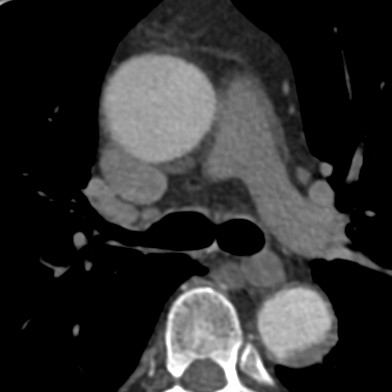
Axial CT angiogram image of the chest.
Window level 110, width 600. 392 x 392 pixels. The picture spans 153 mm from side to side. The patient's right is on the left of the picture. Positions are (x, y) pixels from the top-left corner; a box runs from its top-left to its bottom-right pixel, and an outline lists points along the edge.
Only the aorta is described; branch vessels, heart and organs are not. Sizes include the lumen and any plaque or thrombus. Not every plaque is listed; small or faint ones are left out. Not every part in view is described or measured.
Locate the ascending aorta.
Outline (144, 56) (169, 56) (191, 64) (210, 83) (215, 99) (212, 121) (198, 142) (180, 156) (163, 161) (143, 161) (132, 156) (111, 136) (106, 114) (105, 97) (110, 80) (124, 64).
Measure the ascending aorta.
Measuring 43 by 41 mm.
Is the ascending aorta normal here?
Mild dilatation; no dissection or stenosis.
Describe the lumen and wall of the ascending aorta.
Patent lumen: near 190 HU.
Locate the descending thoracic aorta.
Outline (290, 284) (309, 285) (321, 292) (332, 308) (335, 322) (335, 335) (326, 353) (305, 365) (288, 365) (277, 360) (267, 352) (259, 336) (259, 315) (264, 304) (273, 292).
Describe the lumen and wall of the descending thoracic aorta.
Patent lumen: outline (291, 289) (314, 292) (325, 305) (330, 323) (323, 337) (305, 343) (300, 348) (287, 349) (285, 356) (280, 358) (262, 339) (259, 315) (267, 301), 70% of the cross-section, about 240 HU. Wall thickening: (307, 354), on the left posterior side, about 60 HU.
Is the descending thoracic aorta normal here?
Non-enhancing thickening of the wall.
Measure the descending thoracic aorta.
About 31 mm across.